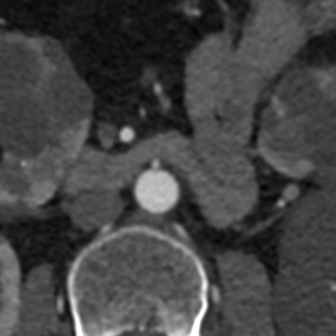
CT angiogram of the abdomen, axial slice.
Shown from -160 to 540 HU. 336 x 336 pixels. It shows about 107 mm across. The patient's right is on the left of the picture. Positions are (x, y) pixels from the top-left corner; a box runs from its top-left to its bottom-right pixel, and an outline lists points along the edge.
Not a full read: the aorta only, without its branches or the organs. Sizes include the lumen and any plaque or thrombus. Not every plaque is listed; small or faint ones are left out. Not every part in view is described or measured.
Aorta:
Abdominal aorta (136, 171)-(177, 212): not aneurysmal, dissected or narrowed, about 14 mm across. Patent lumen: near 350 HU.
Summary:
No aneurysm, dissection or stenosis here.